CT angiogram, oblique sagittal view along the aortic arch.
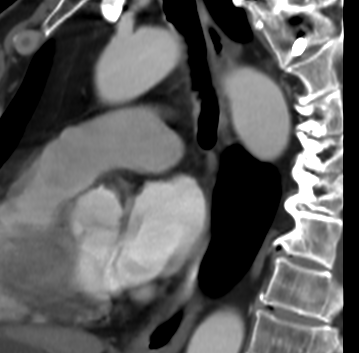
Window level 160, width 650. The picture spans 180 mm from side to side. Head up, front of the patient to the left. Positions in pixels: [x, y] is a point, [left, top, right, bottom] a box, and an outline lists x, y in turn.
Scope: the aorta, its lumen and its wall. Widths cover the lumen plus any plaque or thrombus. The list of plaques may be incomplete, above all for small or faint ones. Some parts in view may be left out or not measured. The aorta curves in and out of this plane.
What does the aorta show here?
Proximal ascending aorta [65, 187, 122, 211]: single lumen, without aneurysm or stenosis, only partly in this plane.
Aortic arch [95, 27, 180, 104]: not aneurysmal, dissected or narrowed, up to about 30 mm wide on this picture.
Descending thoracic aorta [222, 67, 290, 160]: not aneurysmal, dissected or narrowed, greatest width here about 28 mm.
Aorta [186, 310, 243, 352]: not aneurysmal, dissected or narrowed, only partly in this plane.